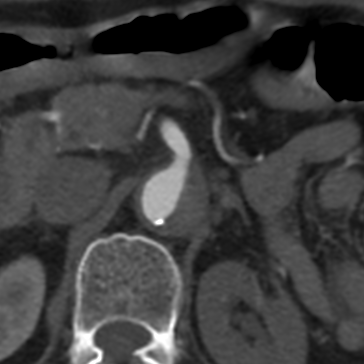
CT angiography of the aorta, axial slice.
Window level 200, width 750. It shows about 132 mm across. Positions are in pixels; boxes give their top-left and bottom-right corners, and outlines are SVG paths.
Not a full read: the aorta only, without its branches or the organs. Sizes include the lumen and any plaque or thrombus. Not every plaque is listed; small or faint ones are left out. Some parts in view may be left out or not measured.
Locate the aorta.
x1=138 y1=157 x2=204 y2=230.
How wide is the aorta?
Measuring 26 by 24 mm.
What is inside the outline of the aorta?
True lumen: outline M176 157L187 161L182 188L172 210L152 223L142 211L146 183L154 175L164 172Z, along the right anterior wall, about 340 HU. False lumen: outline M161 164L167 166L164 171L154 174L146 182L142 180L152 168Z, on the right anterior side; outline M187 171L202 185V213L187 228L167 230L164 218L175 206Z, along the left posterior wall.
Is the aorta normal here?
Dissected, with a true and a false lumen.